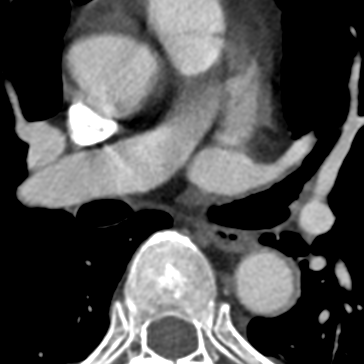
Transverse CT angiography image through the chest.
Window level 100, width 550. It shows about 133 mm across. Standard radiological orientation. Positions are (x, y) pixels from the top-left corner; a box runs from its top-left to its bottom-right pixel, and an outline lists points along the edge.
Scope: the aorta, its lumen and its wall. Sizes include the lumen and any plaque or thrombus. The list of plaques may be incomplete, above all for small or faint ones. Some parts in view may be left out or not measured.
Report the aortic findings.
Proximal ascending aorta (72, 37)-(154, 108): no aneurysm, dissection or stenosis, 30 x 26 mm.
Descending aorta (235, 250)-(298, 313): single lumen, without aneurysm or stenosis, diameter about 23 mm. Patent lumen: outline (260, 253) (272, 253) (282, 261) (291, 278) (291, 292) (285, 302) (270, 311) (254, 309) (244, 302) (237, 283) (237, 274) (243, 262). Non-calcified wall material: outline (279, 253) (295, 267) (298, 275) (296, 289) (292, 287) (290, 270) (277, 257), on the left anterior side.